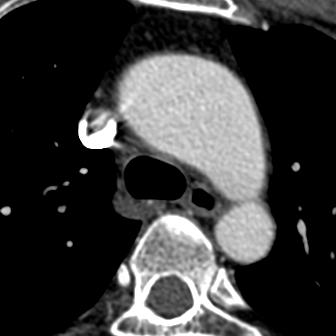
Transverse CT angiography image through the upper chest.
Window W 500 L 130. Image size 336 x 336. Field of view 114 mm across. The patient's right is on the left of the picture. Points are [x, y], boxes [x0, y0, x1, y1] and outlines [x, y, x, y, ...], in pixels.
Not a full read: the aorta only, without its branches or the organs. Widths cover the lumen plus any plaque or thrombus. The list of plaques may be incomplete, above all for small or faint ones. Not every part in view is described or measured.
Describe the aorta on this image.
Aortic arch outline [156, 54, 187, 54, 217, 62, 239, 80, 251, 98, 265, 157, 265, 176, 259, 199, 273, 225, 269, 249, 253, 261, 238, 261, 226, 255, 217, 242, 215, 227, 232, 206, 232, 201, 197, 168, 151, 148, 117, 114, 117, 89, 123, 75, 140, 60]: partly aneurysmal, cut lengthwise, about 35 mm wide.